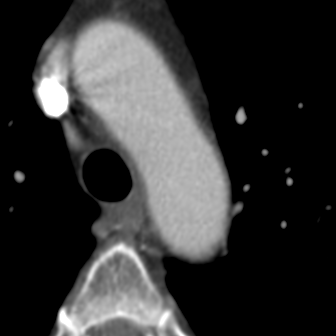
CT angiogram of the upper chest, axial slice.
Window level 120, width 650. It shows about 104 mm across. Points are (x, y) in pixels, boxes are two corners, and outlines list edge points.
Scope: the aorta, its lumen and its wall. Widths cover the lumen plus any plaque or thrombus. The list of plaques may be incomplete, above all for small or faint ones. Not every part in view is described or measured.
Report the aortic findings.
Aortic arch outline (99, 22) (126, 25) (156, 51) (182, 94) (195, 125) (215, 153) (226, 184) (226, 212) (221, 236) (205, 252) (178, 252) (164, 238) (155, 225) (138, 162) (83, 99) (83, 92) (75, 82) (72, 68) (75, 46): not aneurysmal, dissected or narrowed, seen along its length, about 26 mm in width. Patent lumen: near 250 HU.